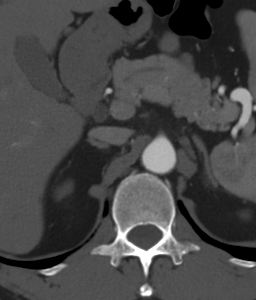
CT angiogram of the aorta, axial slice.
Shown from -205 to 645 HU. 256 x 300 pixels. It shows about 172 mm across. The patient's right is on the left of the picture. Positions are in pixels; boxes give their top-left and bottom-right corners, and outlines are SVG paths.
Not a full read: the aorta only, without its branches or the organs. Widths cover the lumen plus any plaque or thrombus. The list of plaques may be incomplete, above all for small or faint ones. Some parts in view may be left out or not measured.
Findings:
Aorta x1=142 y1=140 x2=175 y2=172: not aneurysmal, dissected or narrowed, measuring 23 by 22 mm. Lumen: near 390 HU.
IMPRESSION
No aneurysm, dissection or stenosis here.